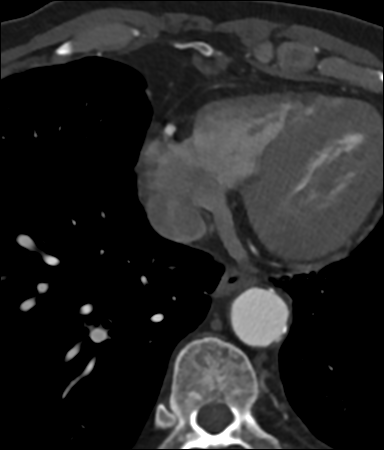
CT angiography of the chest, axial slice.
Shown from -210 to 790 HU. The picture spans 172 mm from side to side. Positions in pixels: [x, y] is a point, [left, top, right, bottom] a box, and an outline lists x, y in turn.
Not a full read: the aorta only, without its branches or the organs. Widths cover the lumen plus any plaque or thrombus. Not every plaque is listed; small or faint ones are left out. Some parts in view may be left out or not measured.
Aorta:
Descending aorta [233, 287, 290, 344]: not aneurysmal, dissected or narrowed, about 27 mm across. Contrast-filled lumen: about 450 HU. Non-calcified plaque or thrombus: [281, 295], on the left anterior side, about -10 HU. Wall calcification: [284, 329], on the left posterior side.
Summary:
No aneurysm, dissection or stenosis here. Atherosclerosis, with calcified plaque and non-calcified plaque or thrombus.